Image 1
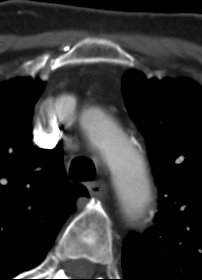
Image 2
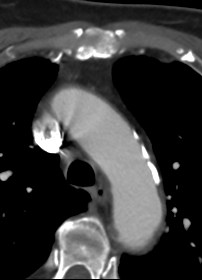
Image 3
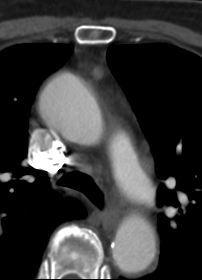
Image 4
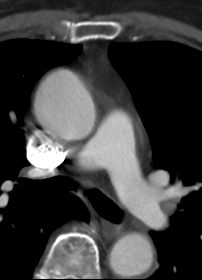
CT angiogram of the aorta, axial stack going downward.
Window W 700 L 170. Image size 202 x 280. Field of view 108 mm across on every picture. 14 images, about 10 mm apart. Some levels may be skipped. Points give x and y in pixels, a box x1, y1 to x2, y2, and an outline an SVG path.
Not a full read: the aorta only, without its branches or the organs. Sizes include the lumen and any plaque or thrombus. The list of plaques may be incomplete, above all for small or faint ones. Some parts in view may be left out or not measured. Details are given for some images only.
Image 3. Ascending aorta outline M62 74L73 75L90 93L98 106L101 131L100 136L94 142L69 140L61 133L52 131L47 119L42 114V93L54 79Z: no aneurysm, dissection or stenosis, short axis about 28 mm (oblique cut). Descending aorta outline M131 216L151 222L158 229L160 250L158 264L148 274L141 276L121 274L112 265L110 242L116 236L121 225Z: no aneurysm, dissection or stenosis, partly outside the picture. Contrast-filled lumen: (x=134, y=246). Non-calcified wall material: (x=154, y=262), on the left posterior side. Wall calcification: (x=112, y=245), on the right side.
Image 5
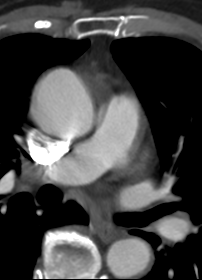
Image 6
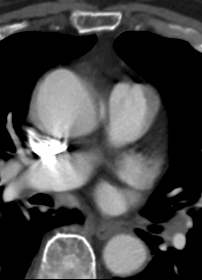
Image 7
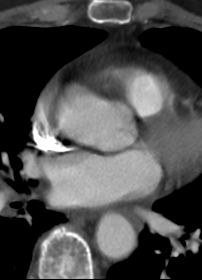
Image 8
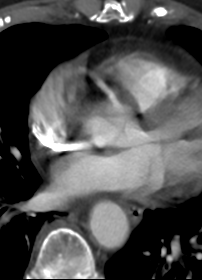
Image 5. Ascending aorta outline M60 69H66L74 74L90 99L93 117L89 127L79 136L63 137L47 132L38 122L37 89L50 73Z: single lumen, without aneurysm or stenosis, short axis about 30 mm (oblique cut). Descending aorta outline M125 240H144L154 251L152 267L137 278H120L111 270L107 262L110 249L119 241Z: single lumen, without aneurysm or stenosis, partly outside the picture. Contrast-filled lumen: (x=119, y=256). Non-calcified wall material: (x=149, y=265), along the left wall.
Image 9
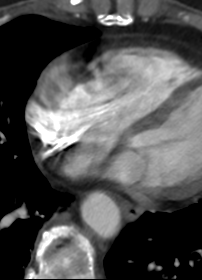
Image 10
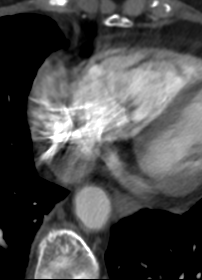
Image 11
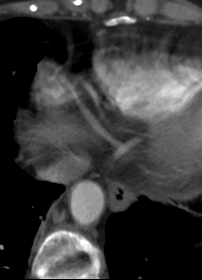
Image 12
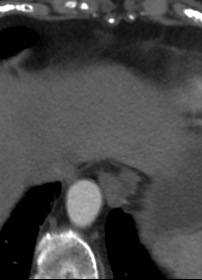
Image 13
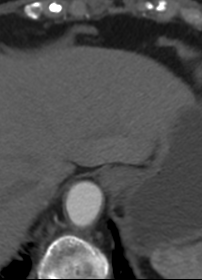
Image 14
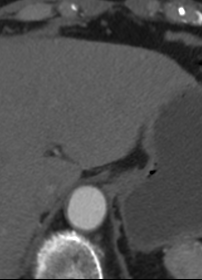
Image 9. Descending aorta outline M94 193H102L118 210V222L115 230L109 235H96L85 228L82 206Z: no aneurysm, dissection or stenosis, short axis about 19 mm (oblique cut). Non-calcified wall material: (x=88, y=228), on the right posterior side.
Impression:
No aneurysm, dissection or stenosis on these images. Atherosclerosis, with calcified and non-calcified wall material.